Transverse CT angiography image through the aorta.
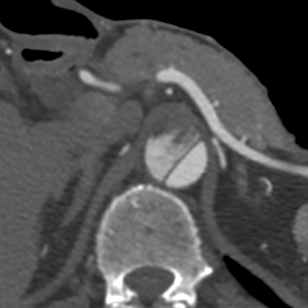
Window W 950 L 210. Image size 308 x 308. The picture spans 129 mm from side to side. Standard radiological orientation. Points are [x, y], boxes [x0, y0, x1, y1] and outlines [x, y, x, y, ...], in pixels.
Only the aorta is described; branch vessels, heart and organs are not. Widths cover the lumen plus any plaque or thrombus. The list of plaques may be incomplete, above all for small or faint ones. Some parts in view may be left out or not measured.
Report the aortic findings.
Aorta: [145, 123, 207, 186]
- finding: dissection, with two lumens
- size: about 26 mm across
- true lumen: outline [200, 142, 207, 154, 202, 173, 184, 186, 168, 186, 166, 179, 169, 174], on the left posterior side, near 430 HU
- false lumen: outline [164, 136, 171, 136, 170, 143, 174, 148, 182, 145, 186, 150, 173, 161, 162, 179, 158, 179, 148, 168, 145, 152, 150, 139], on the right side, near 360 HU
- non-calcified plaque or thrombus: [184, 135], on the anterior side, about 100 HU